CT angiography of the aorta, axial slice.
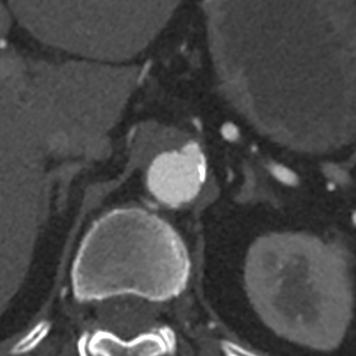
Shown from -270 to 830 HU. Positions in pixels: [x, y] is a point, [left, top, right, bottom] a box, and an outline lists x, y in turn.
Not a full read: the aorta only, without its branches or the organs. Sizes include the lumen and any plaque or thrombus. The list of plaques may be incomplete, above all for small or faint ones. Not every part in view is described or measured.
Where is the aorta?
[149, 147, 207, 206].
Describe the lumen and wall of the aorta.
Lumen: near 510 HU. Calcified plaque: [202, 171], on the left side.
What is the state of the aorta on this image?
Single lumen, without aneurysm or stenosis.